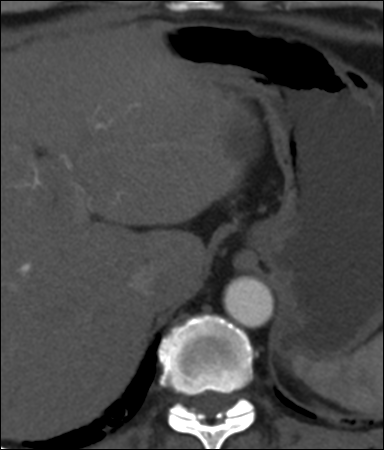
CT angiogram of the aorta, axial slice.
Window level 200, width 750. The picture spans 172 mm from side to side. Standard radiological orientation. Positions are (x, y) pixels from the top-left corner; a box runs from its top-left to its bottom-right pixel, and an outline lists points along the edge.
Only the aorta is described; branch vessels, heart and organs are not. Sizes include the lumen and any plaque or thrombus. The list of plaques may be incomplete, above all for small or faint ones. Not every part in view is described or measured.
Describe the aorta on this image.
Aorta: (227, 281)-(270, 324)
- finding: no aneurysm, dissection or stenosis
- size: diameter about 20 mm